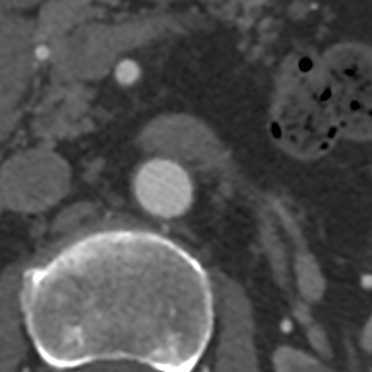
Axial CT angiography image of the abdomen.
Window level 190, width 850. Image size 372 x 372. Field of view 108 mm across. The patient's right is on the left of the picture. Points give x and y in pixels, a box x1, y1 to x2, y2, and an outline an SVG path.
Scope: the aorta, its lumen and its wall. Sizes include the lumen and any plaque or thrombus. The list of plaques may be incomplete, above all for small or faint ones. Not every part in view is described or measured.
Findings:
Abdominal aorta x1=136 y1=160 x2=190 y2=215: no aneurysm, dissection or stenosis, diameter about 16 mm.
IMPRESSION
No aneurysm, dissection or stenosis here.